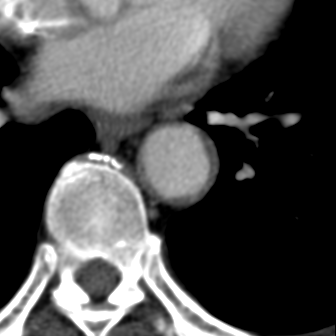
Axial CT angiography image of the chest.
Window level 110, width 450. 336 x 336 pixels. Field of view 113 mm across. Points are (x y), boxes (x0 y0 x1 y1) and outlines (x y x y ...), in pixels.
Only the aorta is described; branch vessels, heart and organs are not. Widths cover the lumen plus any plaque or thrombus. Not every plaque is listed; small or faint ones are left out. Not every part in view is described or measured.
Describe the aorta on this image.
[{"segment": "descending aorta", "location": "(138 122 217 205)", "finding": "no aneurysm, dissection or stenosis", "size": "about 28 mm across", "patent lumen": "outline (182 126 190 126 203 146 209 164 207 178 194 193 165 197 146 174 144 150 148 138 158 130), near 170 HU", "non-calcified plaque or thrombus": "outline (139 161 145 164 145 174 164 197 163 201 153 197 142 184), along the right posterior wall; outline (195 127 203 130 213 142 217 174 207 192 194 203 169 205 167 198 194 194 208 178 210 164 194 132), along the left wall"}]